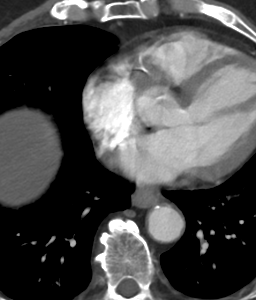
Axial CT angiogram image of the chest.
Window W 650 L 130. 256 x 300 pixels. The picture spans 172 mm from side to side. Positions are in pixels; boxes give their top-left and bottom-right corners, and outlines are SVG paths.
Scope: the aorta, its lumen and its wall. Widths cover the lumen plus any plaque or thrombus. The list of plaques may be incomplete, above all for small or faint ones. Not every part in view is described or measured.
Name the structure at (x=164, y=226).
Lumen of the descending aorta.
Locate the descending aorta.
x1=145 y1=208 x2=181 y2=240.
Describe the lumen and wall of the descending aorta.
Lumen: about 270 HU. Non-calcified wall material: outline M150 211L149 231L151 234L148 235L145 231V220Z, along the right wall, near 70 HU.
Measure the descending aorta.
About 24 mm across.
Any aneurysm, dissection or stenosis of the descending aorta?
No aneurysm, dissection or stenosis.